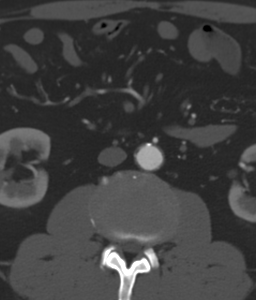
CT angiography of the abdomen, axial slice.
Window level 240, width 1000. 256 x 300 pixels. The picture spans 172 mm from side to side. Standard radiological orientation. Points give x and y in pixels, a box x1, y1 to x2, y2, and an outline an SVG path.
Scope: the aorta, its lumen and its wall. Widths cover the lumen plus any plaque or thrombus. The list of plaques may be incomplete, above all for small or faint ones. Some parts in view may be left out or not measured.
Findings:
Abdominal aorta outline M143 143H153L157 145L162 152V162L160 166L153 171H143L139 169L134 162V152L136 148Z: not aneurysmal, dissected or narrowed, 20 x 19 mm. Contrast-filled lumen: outline M151 145L161 152L162 161L155 168L148 170L140 166L136 157L142 146L149 147Z. Calcified plaque: (x=148, y=145), on the anterior side.
Impression:
No aneurysm, dissection or stenosis here. Atherosclerosis, with aortic wall calcification.